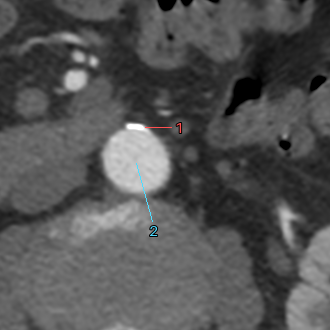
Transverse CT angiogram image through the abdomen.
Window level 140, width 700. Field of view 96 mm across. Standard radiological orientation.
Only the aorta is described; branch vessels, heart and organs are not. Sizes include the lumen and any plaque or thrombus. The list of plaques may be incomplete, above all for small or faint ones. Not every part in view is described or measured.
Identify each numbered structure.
1. Wall calcification in the abdominal aorta.
2. Lumen of the abdominal aorta.
No aneurysm, dissection or stenosis here. Atherosclerosis, with aortic wall calcification.